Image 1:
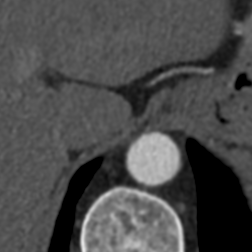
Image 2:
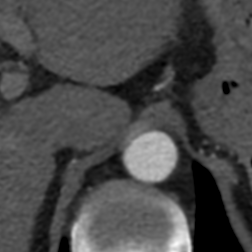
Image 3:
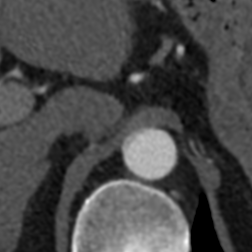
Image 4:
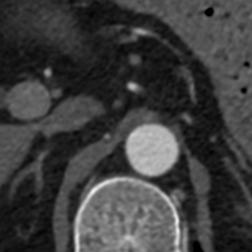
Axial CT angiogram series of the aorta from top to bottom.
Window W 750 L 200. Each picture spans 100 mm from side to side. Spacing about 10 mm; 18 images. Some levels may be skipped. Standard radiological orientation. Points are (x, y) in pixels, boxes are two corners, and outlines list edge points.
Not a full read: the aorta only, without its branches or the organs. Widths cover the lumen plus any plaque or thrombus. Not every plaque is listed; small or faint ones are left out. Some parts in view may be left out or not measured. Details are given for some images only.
Image 4. Aorta (126, 125)-(177, 175): not aneurysmal, dissected or narrowed, 20 x 20 mm.
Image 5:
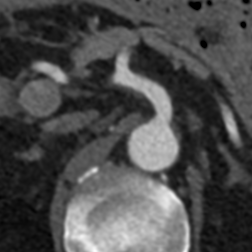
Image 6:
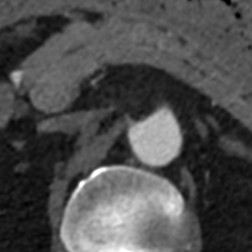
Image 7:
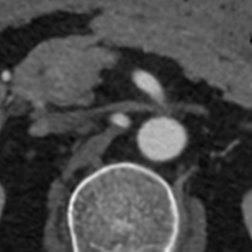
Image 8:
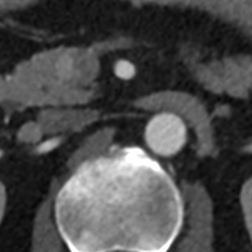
Image 6. Abdominal aorta (129, 117)-(179, 165): not aneurysmal, dissected or narrowed, diameter about 20 mm.
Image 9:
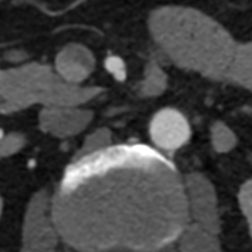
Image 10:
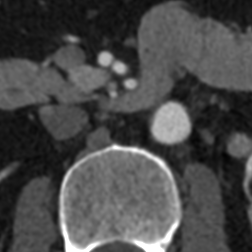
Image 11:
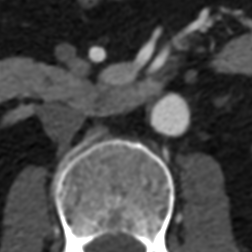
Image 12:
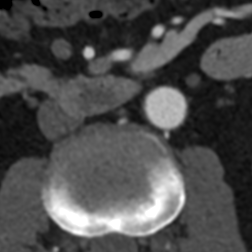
Image 9. Abdominal aorta (151, 110)-(187, 148): not aneurysmal, dissected or narrowed, 16 x 15 mm.
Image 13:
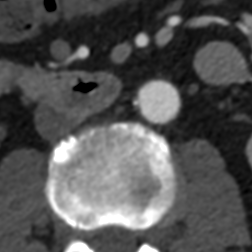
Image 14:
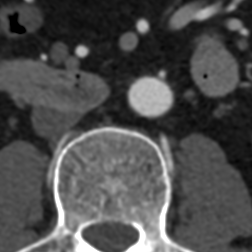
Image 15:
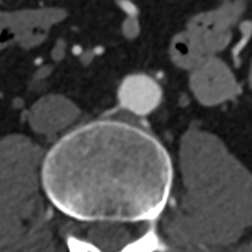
Image 13. Abdominal aorta (138, 81)-(177, 122): single lumen, without aneurysm or stenosis, diameter about 16 mm.
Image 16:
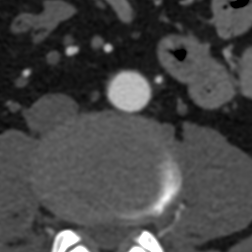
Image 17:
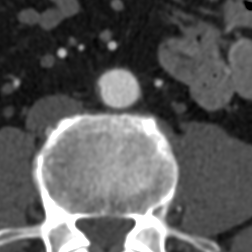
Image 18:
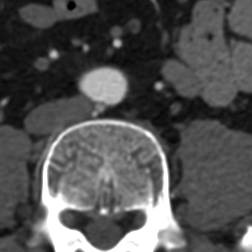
Image 18. Abdominal aorta (82, 69)-(125, 102): no aneurysm, dissection or stenosis, about 14 mm wide, cut at a slant.
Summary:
No aneurysm, dissection or stenosis on these images.